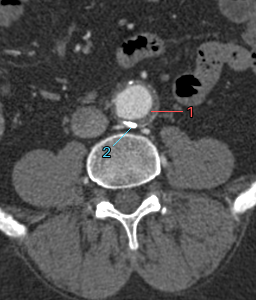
Transverse CT angiography image through the abdomen.
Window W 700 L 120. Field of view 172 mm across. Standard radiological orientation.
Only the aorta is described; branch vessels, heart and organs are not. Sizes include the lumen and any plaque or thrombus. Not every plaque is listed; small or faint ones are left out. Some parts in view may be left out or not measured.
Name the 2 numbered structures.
1. Non-calcified wall material in the abdominal aorta.
2. Wall calcification in the abdominal aorta.
Aneurysm of the abdominal aorta. Calcified and non-calcified wall material.